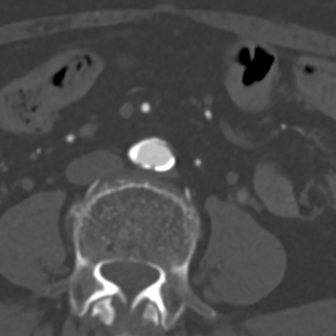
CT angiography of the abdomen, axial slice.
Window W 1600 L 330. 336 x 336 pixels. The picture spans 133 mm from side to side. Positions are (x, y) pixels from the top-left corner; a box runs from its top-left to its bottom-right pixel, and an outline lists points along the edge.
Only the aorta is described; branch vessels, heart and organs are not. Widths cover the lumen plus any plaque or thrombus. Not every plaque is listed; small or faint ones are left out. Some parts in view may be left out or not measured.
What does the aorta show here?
Abdominal aorta (128, 137)-(173, 173): single lumen, without aneurysm or stenosis, short axis about 14 mm (oblique cut). Patent lumen: outline (148, 138) (154, 144) (164, 142) (169, 147) (172, 155) (162, 165) (141, 163) (138, 160) (141, 144), near 730 HU. Wall calcification: (133, 153), along the right wall; (165, 167), on the left posterior side.